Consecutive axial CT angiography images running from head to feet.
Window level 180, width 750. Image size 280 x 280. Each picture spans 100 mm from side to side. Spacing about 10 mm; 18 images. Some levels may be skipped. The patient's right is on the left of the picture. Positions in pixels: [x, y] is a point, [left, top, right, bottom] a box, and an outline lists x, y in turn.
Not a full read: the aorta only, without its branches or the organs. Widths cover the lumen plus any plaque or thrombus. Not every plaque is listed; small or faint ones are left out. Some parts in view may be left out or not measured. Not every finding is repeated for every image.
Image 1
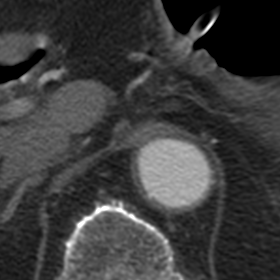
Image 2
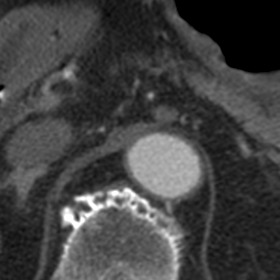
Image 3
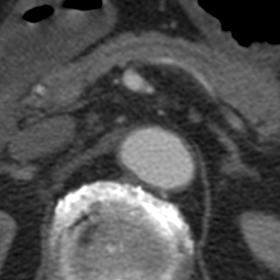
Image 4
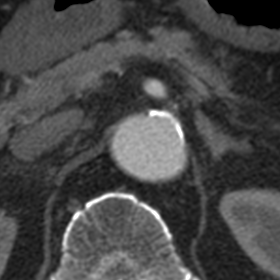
Image 2. Aorta outline [150, 132, 177, 135, 200, 153, 204, 160, 204, 179, 198, 189, 183, 198, 162, 198, 145, 191, 130, 177, 126, 170, 126, 151, 136, 137]: not aneurysmal, dissected or narrowed, short axis about 23 mm (oblique cut).
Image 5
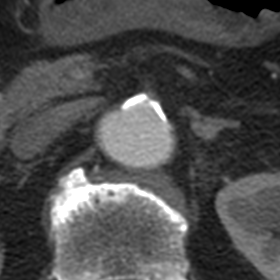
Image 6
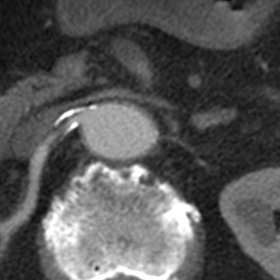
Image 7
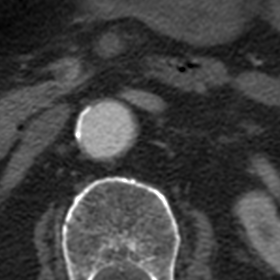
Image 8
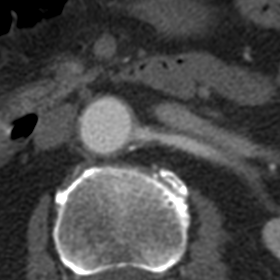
Image 6. Aorta outline [105, 100, 139, 105, 153, 115, 159, 141, 147, 155, 132, 161, 102, 157, 90, 151, 77, 134, 66, 128, 66, 111, 70, 107, 89, 107]: no dissection or stenosis seen; the true width is hard to judge on this cut, short axis about 21 mm (oblique cut). Contrast-filled lumen: [119, 132]. Calcified plaque: [69, 113], along the right anterior wall; [74, 125], on the right side.
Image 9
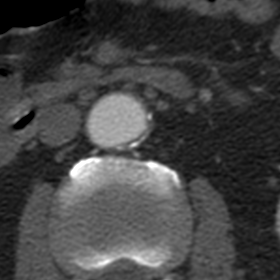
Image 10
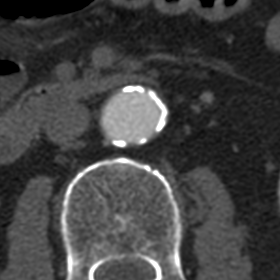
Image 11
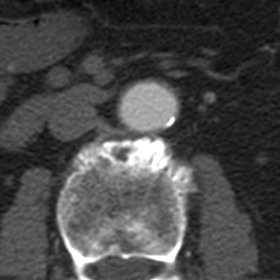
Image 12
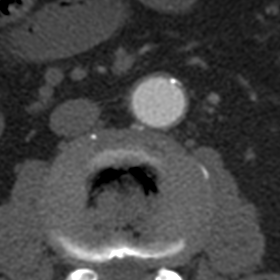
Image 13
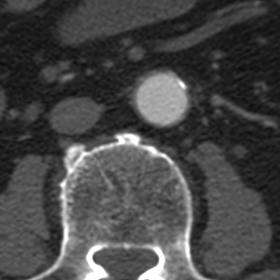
Image 10. Abdominal aorta outline [122, 83, 149, 85, 162, 96, 166, 105, 166, 125, 162, 134, 142, 149, 114, 146, 100, 127, 103, 97]: not aneurysmal, dissected or narrowed, measuring 25 by 24 mm. Contrast-filled lumen: [130, 116]. Non-calcified wall material: [108, 96], on the right anterior side. Calcified plaque: [120, 143], along the right posterior wall; [128, 89], on the anterior side; [161, 124], along the left wall.
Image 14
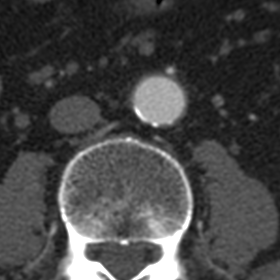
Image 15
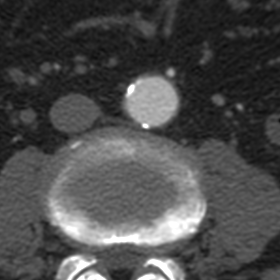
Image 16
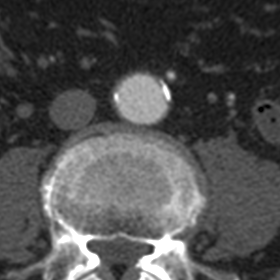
Image 16. Abdominal aorta outline [134, 75, 147, 75, 168, 85, 170, 100, 157, 121, 136, 123, 117, 108, 115, 90]: single lumen, without aneurysm or stenosis, about 19 mm across. Calcified plaque: [116, 96], along the right wall; [166, 92], along the left wall.
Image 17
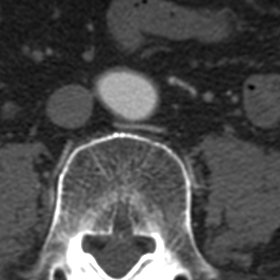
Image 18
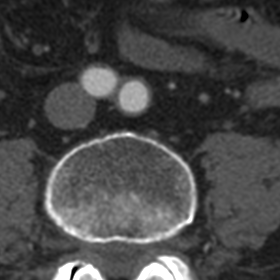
Image 17. Abdominal aorta outline [108, 73, 134, 73, 145, 79, 155, 91, 153, 108, 138, 119, 115, 112, 98, 91, 98, 83]: single lumen, without aneurysm or stenosis, short axis about 16 mm (oblique cut).
Impression:
Mild dilatation of the aorta, seen from images 1 to 5. No dissection or stenosis on these images. Atherosclerosis, with calcified and non-calcified wall material.